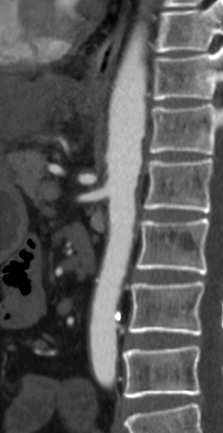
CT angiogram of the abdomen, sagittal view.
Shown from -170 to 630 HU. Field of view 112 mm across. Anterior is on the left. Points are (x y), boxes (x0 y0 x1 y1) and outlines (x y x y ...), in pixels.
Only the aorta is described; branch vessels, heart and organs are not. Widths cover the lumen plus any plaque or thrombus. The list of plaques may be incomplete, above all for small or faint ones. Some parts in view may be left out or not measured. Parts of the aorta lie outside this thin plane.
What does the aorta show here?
Aorta from the diaphragm to the abdominal part outline (138 25 145 25 145 46 141 57 145 67 146 105 142 164 134 193 134 236 117 303 121 317 115 332 115 378 113 382 99 382 92 367 89 324 96 281 108 242 107 164 104 160 108 109 117 72): not aneurysmal, dissected or narrowed, up to about 19 mm wide on this picture. Wall calcification: (118 317).